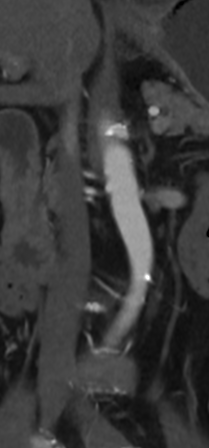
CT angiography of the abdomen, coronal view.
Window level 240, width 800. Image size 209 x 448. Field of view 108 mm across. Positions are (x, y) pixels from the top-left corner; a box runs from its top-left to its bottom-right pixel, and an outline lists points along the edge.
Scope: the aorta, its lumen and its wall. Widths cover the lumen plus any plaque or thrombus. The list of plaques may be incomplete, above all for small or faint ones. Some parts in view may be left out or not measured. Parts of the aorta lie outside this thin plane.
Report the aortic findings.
Aorta from the diaphragm to the abdominal part outline (102, 121) (124, 124) (125, 137) (117, 141) (132, 158) (151, 241) (149, 272) (154, 281) (146, 286) (144, 298) (125, 328) (117, 324) (131, 292) (133, 267) (106, 190) (104, 145) (99, 134): single lumen, without aneurysm or stenosis, only partly in this plane. Wall calcification: (110, 132).